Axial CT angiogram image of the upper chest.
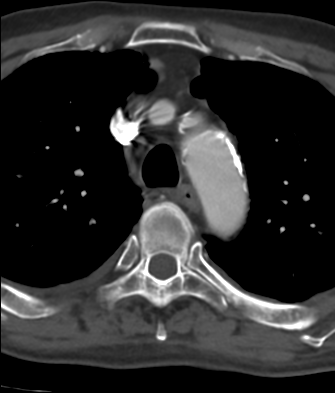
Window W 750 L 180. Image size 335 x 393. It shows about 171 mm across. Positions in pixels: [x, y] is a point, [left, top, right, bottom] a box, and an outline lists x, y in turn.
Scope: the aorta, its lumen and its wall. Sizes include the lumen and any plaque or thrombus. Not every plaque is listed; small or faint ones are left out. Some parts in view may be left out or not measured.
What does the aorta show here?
Aortic arch: outline [199, 130, 222, 130, 228, 136, 239, 159, 245, 182, 244, 210, 237, 223, 228, 231, 219, 231, 211, 226, 202, 199, 194, 188, 189, 171, 182, 163, 182, 143]
- finding: not aneurysmal, dissected or narrowed
- size: cut lengthwise, about 26 mm wide
- lumen: near 280 HU
- calcified plaque: [238, 164]